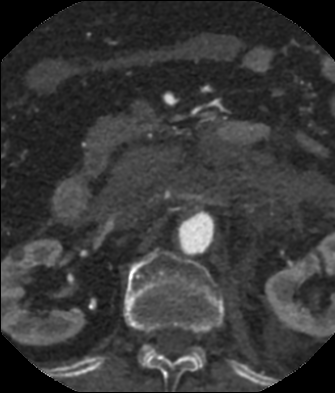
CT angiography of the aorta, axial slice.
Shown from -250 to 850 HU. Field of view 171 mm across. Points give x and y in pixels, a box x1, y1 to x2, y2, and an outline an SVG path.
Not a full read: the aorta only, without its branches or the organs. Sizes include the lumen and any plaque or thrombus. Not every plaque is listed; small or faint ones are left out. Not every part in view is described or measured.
Findings:
Aorta x1=173 y1=212 x2=218 y2=254: single lumen, without aneurysm or stenosis, 24 x 21 mm. Lumen: (x=201, y=231). Non-calcified wall material: outline M176 225L178 226L177 246L173 241V229Z, on the right side; (x=216, y=240), on the left side.
Impression:
No aneurysm, dissection or stenosis here. Non-calcified plaque or thrombus.